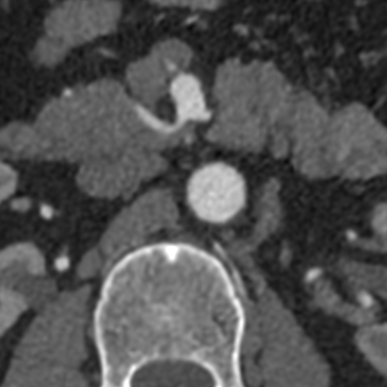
CT angiography of the abdomen, axial slice.
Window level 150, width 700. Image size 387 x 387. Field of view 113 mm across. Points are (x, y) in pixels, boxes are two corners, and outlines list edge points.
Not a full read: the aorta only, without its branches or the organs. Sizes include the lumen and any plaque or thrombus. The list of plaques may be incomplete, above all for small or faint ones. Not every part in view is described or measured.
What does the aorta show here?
Abdominal aorta: (188, 165)-(242, 221)
- finding: not aneurysmal, dissected or narrowed
- size: diameter about 16 mm